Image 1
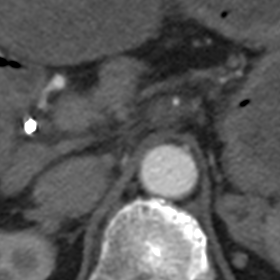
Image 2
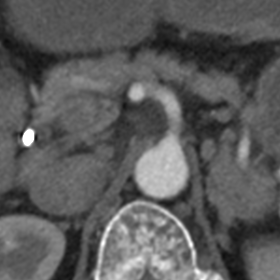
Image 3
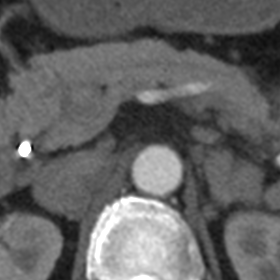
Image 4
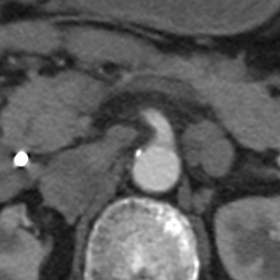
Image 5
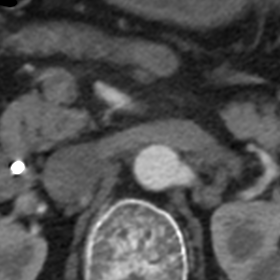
CT angiography of the aorta, axial stack going downward.
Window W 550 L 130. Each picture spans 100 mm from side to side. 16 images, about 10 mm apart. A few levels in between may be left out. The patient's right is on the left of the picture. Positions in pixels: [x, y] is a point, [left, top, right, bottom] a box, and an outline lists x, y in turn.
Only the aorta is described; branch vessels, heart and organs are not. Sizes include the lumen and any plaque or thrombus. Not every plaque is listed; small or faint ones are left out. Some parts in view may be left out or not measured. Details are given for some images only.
Image 2. Aorta [136, 136, 186, 197]: no aneurysm, dissection or stenosis, 22 x 18 mm.
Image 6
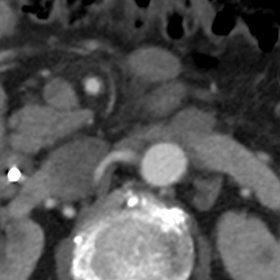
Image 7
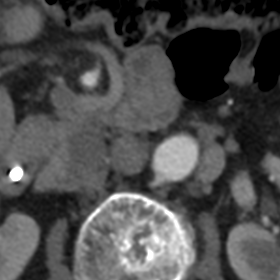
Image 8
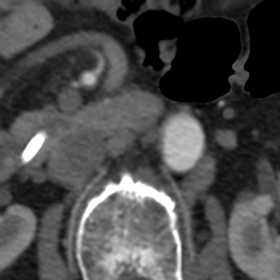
Image 7. Abdominal aorta [153, 136, 197, 180]: no aneurysm, dissection or stenosis, short axis about 14 mm (oblique cut).
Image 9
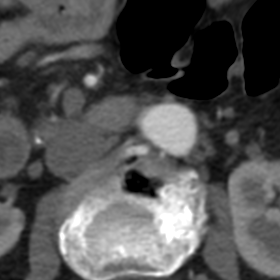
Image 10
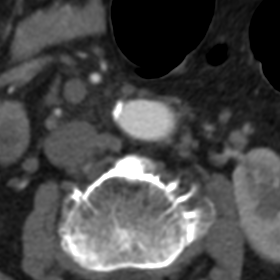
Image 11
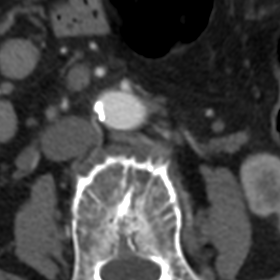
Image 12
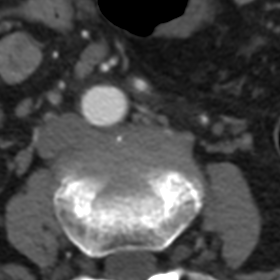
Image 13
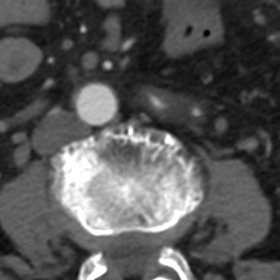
Image 12. Abdominal aorta [82, 87, 126, 124]: single lumen, without aneurysm or stenosis, measuring 16 by 14 mm.
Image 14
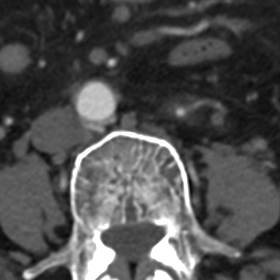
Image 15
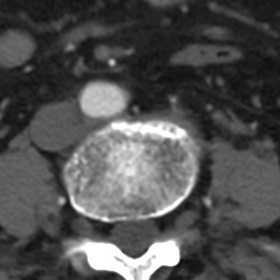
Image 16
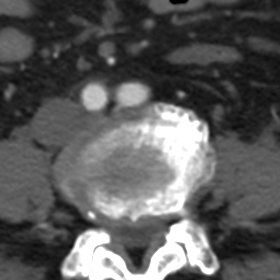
Image 16. Right iliac artery [84, 84, 105, 109]: not aneurysmal, dissected or narrowed, about 8 mm wide, cut at a slant. Left iliac artery [117, 84, 147, 105]: no aneurysm, dissection or stenosis, short axis about 8 mm (oblique cut).
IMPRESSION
No aneurysm, dissection or stenosis on these images. Atherosclerosis, with aortic wall calcification.